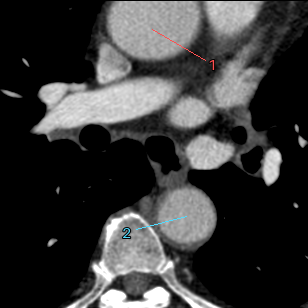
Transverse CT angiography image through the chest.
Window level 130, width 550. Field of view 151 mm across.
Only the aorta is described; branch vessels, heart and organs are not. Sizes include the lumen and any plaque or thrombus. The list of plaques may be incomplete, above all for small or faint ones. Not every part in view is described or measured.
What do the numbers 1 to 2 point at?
1. Contrast-filled lumen of the ascending aorta.
2. Contrast-filled lumen of the descending aorta.
No dissection or stenosis here.